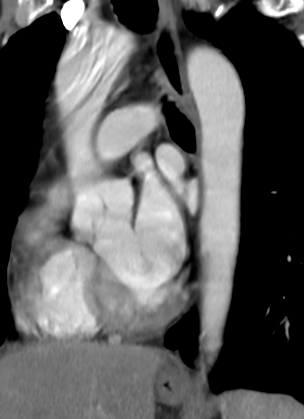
Oblique sagittal (candy-cane) CT angiography reformat of the thoracic aorta.
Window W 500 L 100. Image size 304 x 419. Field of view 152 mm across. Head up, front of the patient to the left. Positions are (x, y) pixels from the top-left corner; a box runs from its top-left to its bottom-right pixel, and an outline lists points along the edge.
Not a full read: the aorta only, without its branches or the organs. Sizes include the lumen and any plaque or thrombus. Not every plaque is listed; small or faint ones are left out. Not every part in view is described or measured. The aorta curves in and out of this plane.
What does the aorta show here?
[{"segment": "proximal ascending aorta", "location": "outline (86, 142) (88, 162) (90, 163) (91, 160) (91, 163) (111, 184) (126, 189) (128, 208) (124, 218) (116, 218) (111, 223) (106, 223) (88, 210) (79, 207) (77, 177) (79, 170) (86, 167)", "finding": "no aneurysm, dissection or stenosis", "size": "cut off-center by this plane"},
{"segment": "aorta from the ascending part to the arch", "location": "outline (101, 24) (113, 24) (129, 31) (133, 35) (133, 47) (123, 67) (121, 80) (106, 94) (98, 112) (86, 129) (86, 135) (84, 133) (84, 139) (82, 139) (84, 156) (82, 156) (79, 155) (79, 140) (74, 137) (66, 119) (59, 111) (56, 87) (61, 64) (71, 37)", "finding": "not aneurysmal, dissected or narrowed", "size": "up to about 30 mm wide on this picture"},
{"segment": "descending aorta", "location": "(188, 46)-(241, 347)", "finding": "single lumen, without aneurysm or stenosis", "size": "greatest width here about 22 mm"}]